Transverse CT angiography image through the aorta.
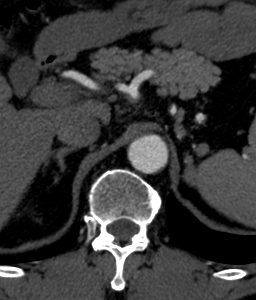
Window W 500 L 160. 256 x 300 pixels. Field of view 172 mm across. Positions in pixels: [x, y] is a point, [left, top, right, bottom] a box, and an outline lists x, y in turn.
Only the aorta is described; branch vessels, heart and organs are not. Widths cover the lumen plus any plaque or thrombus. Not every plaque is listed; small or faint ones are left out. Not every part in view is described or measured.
Findings:
Aorta [129, 135, 167, 172]: no aneurysm, dissection or stenosis, 26 x 25 mm.
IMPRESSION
No aneurysm, dissection or stenosis here.